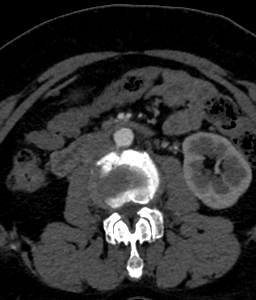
Axial CT angiogram image of the abdomen.
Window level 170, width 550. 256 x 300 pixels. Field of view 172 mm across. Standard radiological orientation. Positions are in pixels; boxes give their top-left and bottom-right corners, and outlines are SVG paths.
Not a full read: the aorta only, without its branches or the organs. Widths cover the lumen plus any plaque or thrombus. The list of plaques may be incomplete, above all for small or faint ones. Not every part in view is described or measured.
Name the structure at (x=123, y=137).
Lumen of the abdominal aorta.
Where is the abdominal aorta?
x1=114 y1=128 x2=132 y2=144.
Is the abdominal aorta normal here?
Single lumen, without aneurysm or stenosis.
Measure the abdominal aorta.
Diameter about 12 mm.
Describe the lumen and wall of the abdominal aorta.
Lumen: about 250 HU.